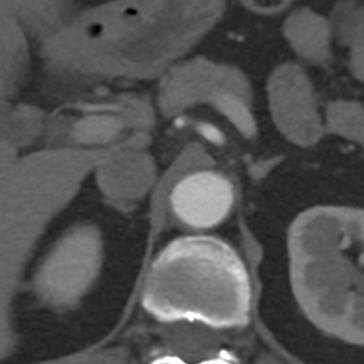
Transverse CT angiogram image through the aorta.
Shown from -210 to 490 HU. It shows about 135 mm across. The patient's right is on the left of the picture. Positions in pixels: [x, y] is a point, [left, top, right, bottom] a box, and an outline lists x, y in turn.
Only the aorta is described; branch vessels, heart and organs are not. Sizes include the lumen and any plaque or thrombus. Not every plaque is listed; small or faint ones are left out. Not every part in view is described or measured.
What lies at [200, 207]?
Lumen of the aorta.
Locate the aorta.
Outline [198, 173, 210, 173, 229, 184, 226, 212, 211, 225, 193, 225, 174, 210, 172, 194, 176, 186].
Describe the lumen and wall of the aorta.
Lumen: near 280 HU.
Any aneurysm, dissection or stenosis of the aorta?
Not aneurysmal, dissected or narrowed.
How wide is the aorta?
Diameter about 21 mm.